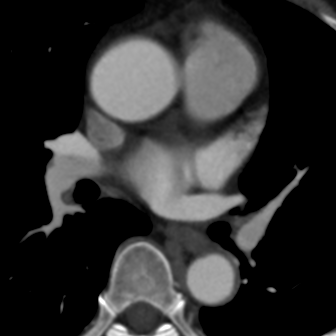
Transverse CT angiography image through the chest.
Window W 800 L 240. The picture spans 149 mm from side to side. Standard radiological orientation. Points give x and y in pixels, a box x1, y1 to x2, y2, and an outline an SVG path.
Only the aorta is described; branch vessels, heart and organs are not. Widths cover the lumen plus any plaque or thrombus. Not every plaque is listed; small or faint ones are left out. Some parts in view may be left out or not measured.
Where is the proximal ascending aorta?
x1=92 y1=40 x2=175 y2=120.
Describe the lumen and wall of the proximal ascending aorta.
Contrast-filled lumen: about 350 HU.
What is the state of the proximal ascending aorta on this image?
Borderline calibre; not dissected or narrowed.
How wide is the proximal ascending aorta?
About 36 mm across.
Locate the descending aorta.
x1=188 y1=255 x2=232 y2=302.
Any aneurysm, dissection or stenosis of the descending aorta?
Not aneurysmal, dissected or narrowed.
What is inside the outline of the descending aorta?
Contrast-filled lumen: near 350 HU.
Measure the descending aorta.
About 21 mm across.